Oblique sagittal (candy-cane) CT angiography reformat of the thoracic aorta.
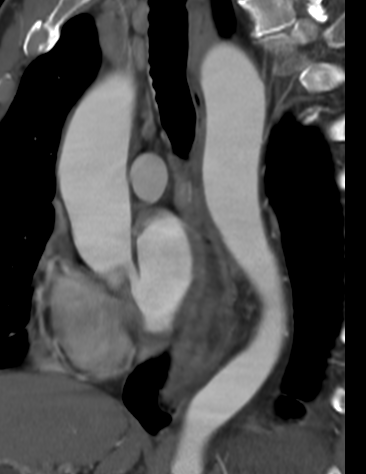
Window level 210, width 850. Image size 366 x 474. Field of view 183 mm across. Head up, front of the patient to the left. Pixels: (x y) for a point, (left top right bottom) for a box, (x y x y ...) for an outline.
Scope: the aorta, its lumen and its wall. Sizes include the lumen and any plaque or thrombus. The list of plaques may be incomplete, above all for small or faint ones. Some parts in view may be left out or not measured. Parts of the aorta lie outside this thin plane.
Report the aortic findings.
Ascending aorta outline (115 74 121 74 129 79 133 93 124 164 130 211 130 262 87 262 75 243 70 214 61 192 60 160 69 125 82 101): single lumen, without aneurysm or stenosis, greatest width here about 32 mm.
Aorta from the descending thoracic part to the diaphragm outline (222 44 240 51 262 84 256 202 277 275 282 332 262 382 201 441 200 472 173 473 194 394 251 347 269 309 262 289 229 249 206 200 207 106 202 66 209 51): normal, up to about 29 mm wide on this picture.